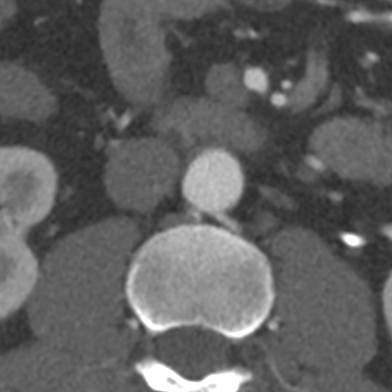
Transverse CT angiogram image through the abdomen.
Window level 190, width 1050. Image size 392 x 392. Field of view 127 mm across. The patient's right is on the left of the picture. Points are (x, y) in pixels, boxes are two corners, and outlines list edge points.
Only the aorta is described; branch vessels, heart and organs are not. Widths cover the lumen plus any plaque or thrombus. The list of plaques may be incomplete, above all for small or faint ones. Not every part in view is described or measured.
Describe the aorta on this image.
[{"segment": "abdominal aorta", "location": "outline (207, 151) (224, 151) (239, 166) (241, 174) (237, 199) (220, 214) (201, 210) (184, 193) (184, 178) (190, 166)", "finding": "not aneurysmal, dissected or narrowed", "size": "20 x 18 mm"}]